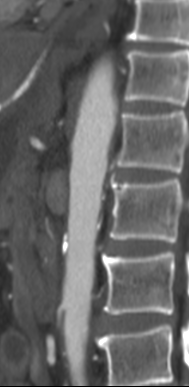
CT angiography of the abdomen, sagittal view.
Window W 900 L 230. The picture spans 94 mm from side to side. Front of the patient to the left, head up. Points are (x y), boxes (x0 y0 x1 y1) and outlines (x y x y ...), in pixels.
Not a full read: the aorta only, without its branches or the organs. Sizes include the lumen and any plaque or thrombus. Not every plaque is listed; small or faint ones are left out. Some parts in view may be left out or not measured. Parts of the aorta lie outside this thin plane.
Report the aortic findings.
Aorta from the diaphragm to the abdominal part: outline (100 65 110 67 114 126 107 146 101 185 104 194 99 200 100 224 94 240 91 296 83 345 84 385 75 385 70 361 64 351 67 349 63 309 67 253 63 249 63 240 68 229 71 198 72 142 88 82)
- finding: no aneurysm, dissection or stenosis
- size: only partly in this plane
- calcified plaque: (65 245)